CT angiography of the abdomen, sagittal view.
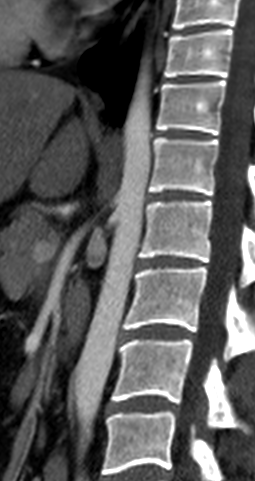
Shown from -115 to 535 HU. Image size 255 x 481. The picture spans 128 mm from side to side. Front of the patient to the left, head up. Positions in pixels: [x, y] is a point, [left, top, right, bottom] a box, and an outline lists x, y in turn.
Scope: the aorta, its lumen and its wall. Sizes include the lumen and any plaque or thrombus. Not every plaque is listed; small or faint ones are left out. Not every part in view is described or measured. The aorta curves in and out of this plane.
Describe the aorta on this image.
Aorta from the diaphragm to the abdominal part: outline [139, 95, 145, 95, 149, 135, 140, 231, 111, 361, 96, 409, 90, 419, 82, 419, 76, 379, 111, 260, 118, 227, 114, 220, 115, 200, 125, 172, 126, 131, 133, 103]
- finding: normal
- size: up to about 14 mm wide on this picture